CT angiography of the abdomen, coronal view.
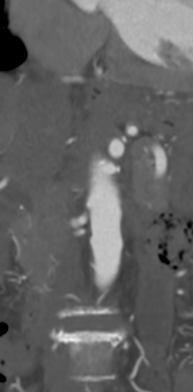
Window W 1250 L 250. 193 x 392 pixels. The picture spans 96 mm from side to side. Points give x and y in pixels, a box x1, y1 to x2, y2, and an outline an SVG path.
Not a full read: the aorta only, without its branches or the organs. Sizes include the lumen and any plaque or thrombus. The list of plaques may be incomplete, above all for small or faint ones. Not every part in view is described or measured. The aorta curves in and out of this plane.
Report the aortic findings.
Abdominal aorta outline M98 161H103L110 183L116 189L120 211L119 233L122 242L116 270L111 280L105 285L97 282L95 257L91 243L93 235L91 212L87 205L93 183V172Z: not aneurysmal, dissected or narrowed, cut off-center by this plane.